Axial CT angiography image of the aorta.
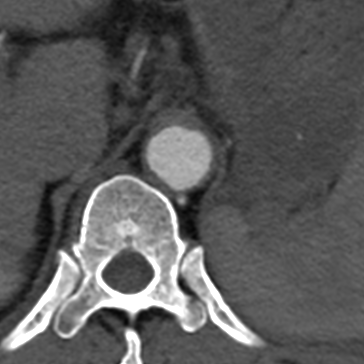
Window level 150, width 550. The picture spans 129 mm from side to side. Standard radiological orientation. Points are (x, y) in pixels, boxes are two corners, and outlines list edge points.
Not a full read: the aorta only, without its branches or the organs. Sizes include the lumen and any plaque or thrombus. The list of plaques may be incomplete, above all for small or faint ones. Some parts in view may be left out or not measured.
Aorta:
Aorta (147, 123)-(213, 188): single lumen, without aneurysm or stenosis, diameter about 24 mm. Non-calcified plaque or thrombus: (189, 126), on the anterior side.
Impression:
No aneurysm, dissection or stenosis here. Atherosclerosis, with non-calcified plaque or thrombus.